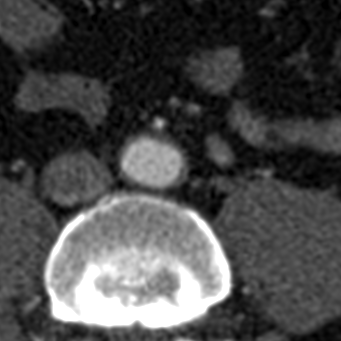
CT angiogram of the abdomen, axial slice.
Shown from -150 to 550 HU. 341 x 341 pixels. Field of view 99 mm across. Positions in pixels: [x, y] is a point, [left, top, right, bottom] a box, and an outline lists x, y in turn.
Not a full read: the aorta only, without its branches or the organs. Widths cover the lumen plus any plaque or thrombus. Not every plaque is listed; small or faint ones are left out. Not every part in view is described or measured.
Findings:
Abdominal aorta outline [143, 137, 165, 137, 181, 153, 183, 177, 176, 186, 153, 189, 122, 170, 120, 156, 132, 141]: no aneurysm, dissection or stenosis, short axis about 15 mm (oblique cut). Contrast-filled lumen: about 310 HU.
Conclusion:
No aneurysm, dissection or stenosis here.